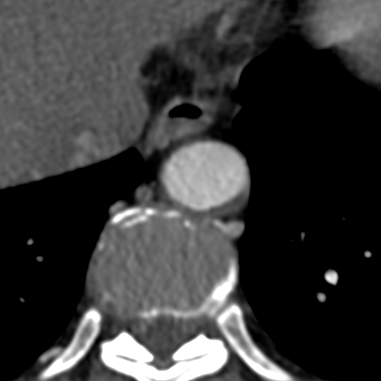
CT angiogram of the chest, axial slice.
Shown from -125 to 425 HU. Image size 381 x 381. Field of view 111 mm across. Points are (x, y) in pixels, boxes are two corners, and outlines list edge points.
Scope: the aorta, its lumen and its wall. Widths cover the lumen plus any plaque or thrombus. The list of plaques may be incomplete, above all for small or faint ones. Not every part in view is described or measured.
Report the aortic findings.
Descending thoracic aorta outline (198, 143) (225, 148) (242, 160) (249, 192) (239, 207) (230, 211) (195, 209) (169, 192) (167, 164) (183, 148): single lumen, without aneurysm or stenosis, about 20 mm wide, cut at a slant. Lumen: near 260 HU. Non-calcified wall material: outline (245, 183) (249, 184) (249, 192) (239, 207) (215, 211) (215, 205) (235, 196), on the left posterior side.